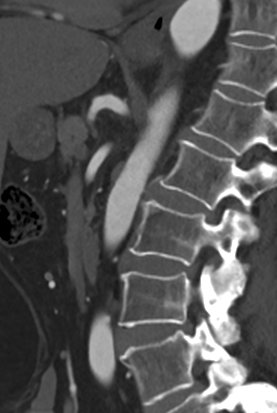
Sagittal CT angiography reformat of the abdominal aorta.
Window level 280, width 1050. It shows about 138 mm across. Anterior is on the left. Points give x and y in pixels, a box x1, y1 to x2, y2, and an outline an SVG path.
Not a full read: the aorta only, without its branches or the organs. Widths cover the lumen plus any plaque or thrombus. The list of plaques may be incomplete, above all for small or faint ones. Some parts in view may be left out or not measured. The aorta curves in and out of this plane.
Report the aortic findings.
Descending thoracic aorta: x1=171 y1=0 x2=218 y2=54
- finding: no aneurysm, dissection or stenosis
- size: greatest width here about 20 mm
Abdominal aorta: outline M163 99H172L174 102L171 115L159 141L158 151L144 179L127 229L115 243H109L106 239L105 227L109 197L129 158L147 136L152 124L149 113Z
- finding: no aneurysm, dissection or stenosis
- size: only partly in this plane
Abdominal aorta: x1=89 y1=319 x2=113 y2=379
- finding: single lumen, without aneurysm or stenosis
- size: greatest width here about 12 mm